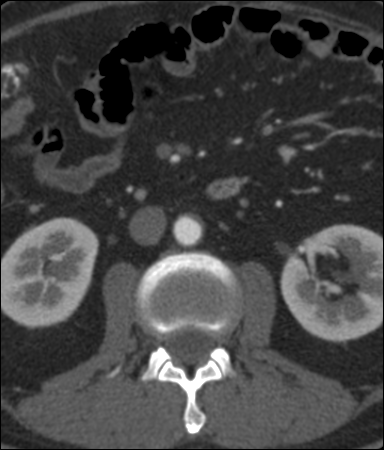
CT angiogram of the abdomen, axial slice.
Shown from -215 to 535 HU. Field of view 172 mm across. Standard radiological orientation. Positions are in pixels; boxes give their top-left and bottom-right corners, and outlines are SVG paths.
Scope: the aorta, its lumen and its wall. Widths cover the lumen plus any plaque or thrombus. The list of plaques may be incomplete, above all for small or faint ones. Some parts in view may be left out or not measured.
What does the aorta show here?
Abdominal aorta: x1=176 y1=218 x2=200 y2=243
- finding: unremarkable
- size: about 12 mm across